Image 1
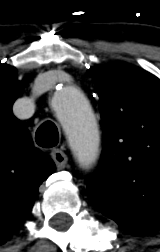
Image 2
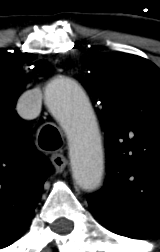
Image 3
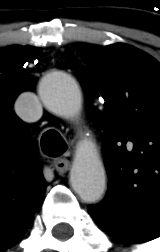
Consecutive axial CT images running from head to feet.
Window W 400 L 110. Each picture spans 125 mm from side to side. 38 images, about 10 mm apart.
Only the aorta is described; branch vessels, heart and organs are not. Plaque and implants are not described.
Images 1-3 pass through the aortic arch.
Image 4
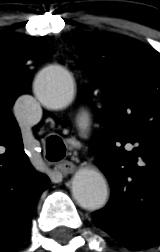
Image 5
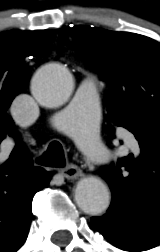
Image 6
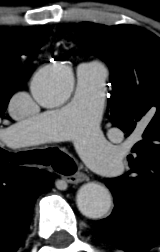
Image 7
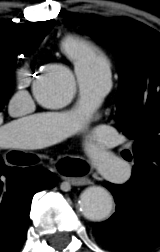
Images 4-7 pass through the ascending aorta and descending aorta.
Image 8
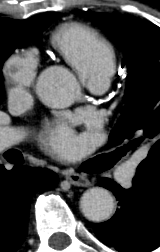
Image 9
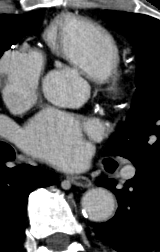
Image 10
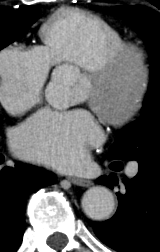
Images 8-10 pass through the ascending aorta and descending aorta.
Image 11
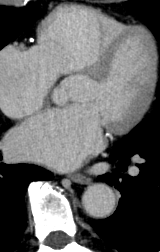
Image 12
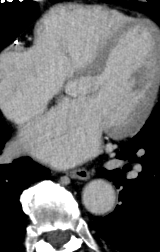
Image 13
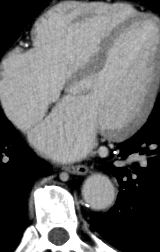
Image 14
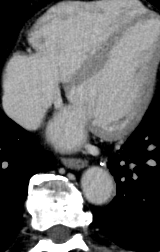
Images 11 to 14: proximal ascending aorta and descending aorta.
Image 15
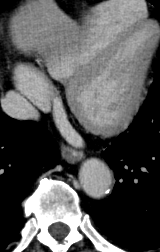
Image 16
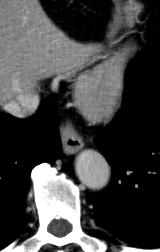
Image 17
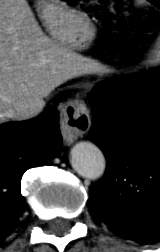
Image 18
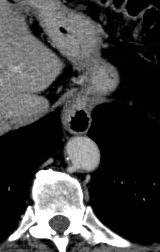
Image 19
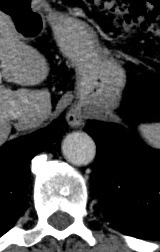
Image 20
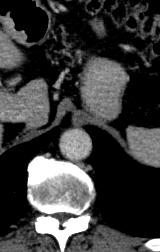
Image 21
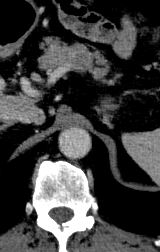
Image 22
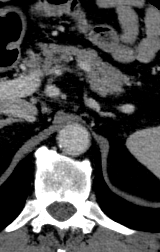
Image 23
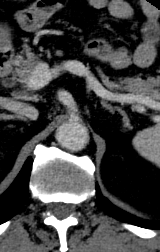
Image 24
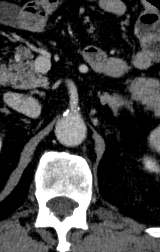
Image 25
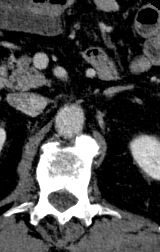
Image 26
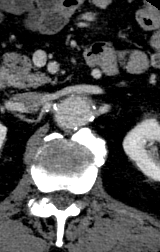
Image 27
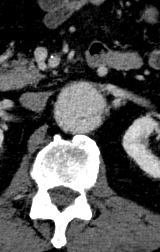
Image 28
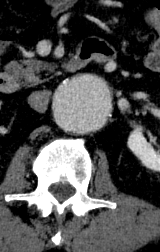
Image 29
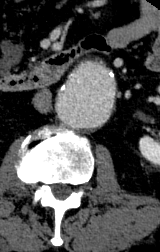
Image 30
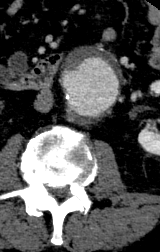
Images 28-30 pass through the abdominal aorta.
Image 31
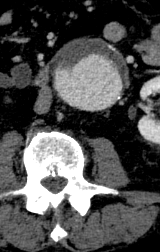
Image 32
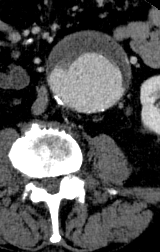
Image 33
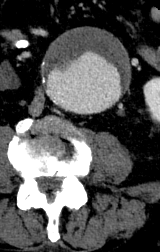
Images 31 to 33: abdominal aorta.
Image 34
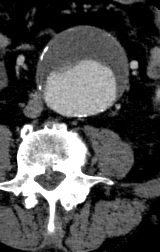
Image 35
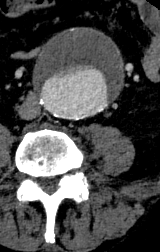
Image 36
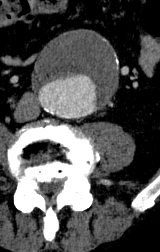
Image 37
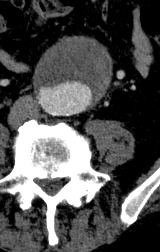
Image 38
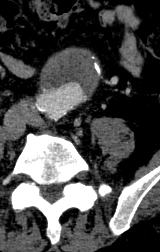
Images 34 to 38: abdominal aorta and aortic bifurcation.
Venous phase. Attenuation in the aorta is near 170 HU.